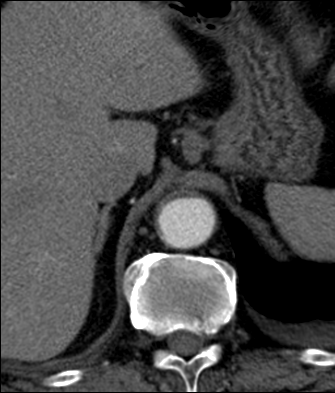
Axial CT angiogram image of the aorta.
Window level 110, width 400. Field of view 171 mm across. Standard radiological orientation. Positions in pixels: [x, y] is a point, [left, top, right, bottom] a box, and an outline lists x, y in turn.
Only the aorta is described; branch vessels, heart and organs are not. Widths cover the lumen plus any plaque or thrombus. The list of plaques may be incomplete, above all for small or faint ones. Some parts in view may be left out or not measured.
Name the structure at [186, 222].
Patent lumen of the aorta.
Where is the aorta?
[159, 198, 214, 247].
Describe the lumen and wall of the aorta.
Patent lumen: near 200 HU.
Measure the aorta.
About 27 mm across.
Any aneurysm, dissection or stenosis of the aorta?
No aneurysm, dissection or stenosis.